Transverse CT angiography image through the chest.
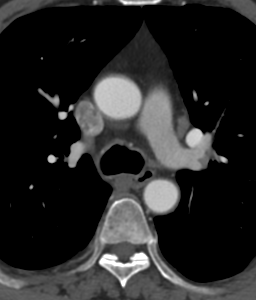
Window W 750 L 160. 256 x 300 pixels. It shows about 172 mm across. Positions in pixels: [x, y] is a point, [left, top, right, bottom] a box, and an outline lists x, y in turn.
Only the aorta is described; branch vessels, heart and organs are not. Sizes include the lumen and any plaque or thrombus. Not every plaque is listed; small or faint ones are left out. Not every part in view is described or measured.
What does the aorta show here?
Ascending aorta: [94, 77, 140, 118]
- finding: single lumen, without aneurysm or stenosis
- size: measuring 32 by 27 mm
Descending aorta: [144, 180, 177, 211]
- finding: not aneurysmal, dissected or narrowed
- size: diameter about 22 mm
- patent lumen: about 340 HU